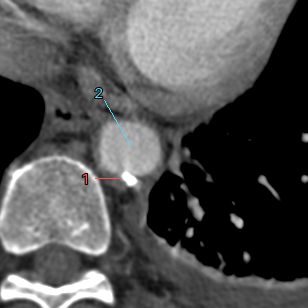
Axial CT angiogram image of the chest.
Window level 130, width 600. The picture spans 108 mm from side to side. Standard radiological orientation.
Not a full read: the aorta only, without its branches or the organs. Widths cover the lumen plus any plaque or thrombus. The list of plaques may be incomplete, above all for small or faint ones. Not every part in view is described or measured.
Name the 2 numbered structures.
1. Calcified plaque in the descending thoracic aorta.
2. Patent lumen of the descending thoracic aorta.
No aneurysm, dissection or stenosis here. Calcified plaque.